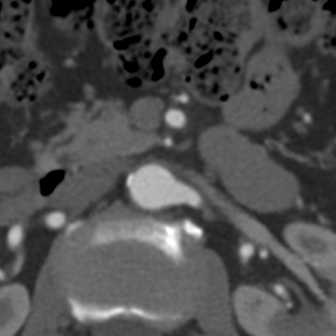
Axial CT angiogram image of the abdomen.
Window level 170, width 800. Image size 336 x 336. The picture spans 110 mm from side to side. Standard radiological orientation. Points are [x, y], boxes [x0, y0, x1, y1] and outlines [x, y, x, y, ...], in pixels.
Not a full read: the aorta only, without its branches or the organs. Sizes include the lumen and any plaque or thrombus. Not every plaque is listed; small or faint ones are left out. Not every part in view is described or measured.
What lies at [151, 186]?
Patent lumen of the abdominal aorta.
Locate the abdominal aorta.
[127, 164, 173, 209].
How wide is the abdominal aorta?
15 x 15 mm.
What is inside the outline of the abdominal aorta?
Patent lumen: near 340 HU.
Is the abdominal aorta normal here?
Not aneurysmal, dissected or narrowed.